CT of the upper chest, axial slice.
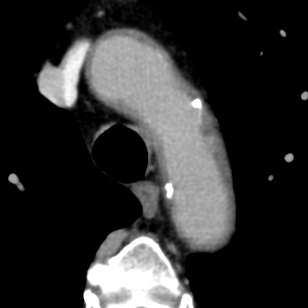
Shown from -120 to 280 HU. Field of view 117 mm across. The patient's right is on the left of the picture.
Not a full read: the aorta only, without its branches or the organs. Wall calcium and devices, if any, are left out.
Aortic parts shown: aortic arch.
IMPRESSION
Venous phase. Attenuation in the aorta is near 140 HU. No significant aortic disease.